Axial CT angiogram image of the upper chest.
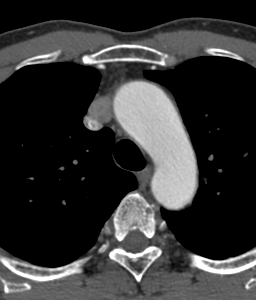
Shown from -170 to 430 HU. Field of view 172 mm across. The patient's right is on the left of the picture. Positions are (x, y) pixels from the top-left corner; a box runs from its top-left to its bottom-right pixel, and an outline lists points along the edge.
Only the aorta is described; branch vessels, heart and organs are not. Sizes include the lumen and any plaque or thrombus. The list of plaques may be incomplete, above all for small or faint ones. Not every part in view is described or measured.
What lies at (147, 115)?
Contrast-filled lumen of the aortic arch.
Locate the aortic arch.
Outline (132, 81) (144, 81) (160, 88) (174, 106) (187, 135) (195, 159) (196, 188) (191, 199) (182, 207) (167, 208) (155, 198) (151, 190) (151, 180) (155, 171) (155, 164) (150, 155) (124, 130) (116, 119) (113, 110) (113, 99) (116, 91) (122, 85).
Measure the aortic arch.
Cut lengthwise, about 36 mm wide.
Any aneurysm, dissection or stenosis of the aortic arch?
Mild dilatation; no dissection or stenosis.
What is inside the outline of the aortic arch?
Contrast-filled lumen: about 280 HU.